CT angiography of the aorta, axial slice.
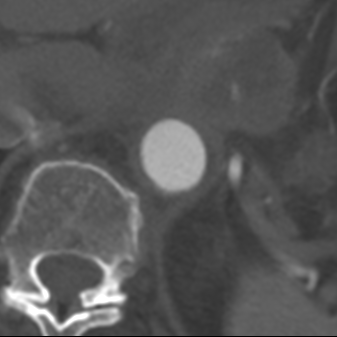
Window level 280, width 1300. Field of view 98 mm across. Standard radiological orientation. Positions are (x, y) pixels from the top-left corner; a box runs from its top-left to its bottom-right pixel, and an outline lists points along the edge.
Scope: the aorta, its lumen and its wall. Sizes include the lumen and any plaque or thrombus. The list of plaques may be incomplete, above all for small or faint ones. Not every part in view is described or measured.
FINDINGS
Aorta (133, 121)-(203, 193): no aneurysm, dissection or stenosis, measuring 22 by 21 mm. Contrast-filled lumen: near 510 HU. Non-calcified plaque or thrombus: outline (137, 140) (142, 143) (145, 171) (161, 187) (158, 192) (142, 186) (133, 175) (133, 144), on the right posterior side.
IMPRESSION
No aneurysm, dissection or stenosis here. Atherosclerosis, with non-calcified plaque or thrombus.